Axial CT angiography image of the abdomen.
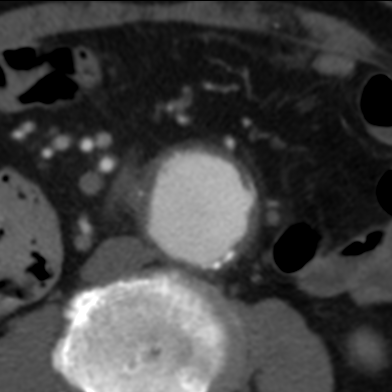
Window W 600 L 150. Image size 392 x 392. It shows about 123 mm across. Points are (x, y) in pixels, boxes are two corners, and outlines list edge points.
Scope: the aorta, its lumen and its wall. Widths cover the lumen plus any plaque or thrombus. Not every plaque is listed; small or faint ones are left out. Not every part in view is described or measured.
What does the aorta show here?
Abdominal aorta (132, 139)-(263, 268): aneurysmal, 43 x 38 mm. Patent lumen: outline (186, 153) (205, 153) (231, 164) (242, 186) (252, 193) (244, 233) (224, 258) (217, 257) (203, 265) (171, 255) (149, 233) (153, 190) (160, 173) (166, 171) (164, 164), about 250 HU. Non-calcified wall material: outline (183, 139) (201, 139) (224, 147) (255, 179) (246, 189) (231, 163) (205, 152) (175, 150) (175, 155) (163, 164) (152, 190) (150, 225) (144, 234) (132, 208) (136, 175) (160, 147), on the right anterior side; outline (257, 193) (263, 199) (259, 231) (237, 254) (234, 244) (247, 229) (247, 211), on the left side.